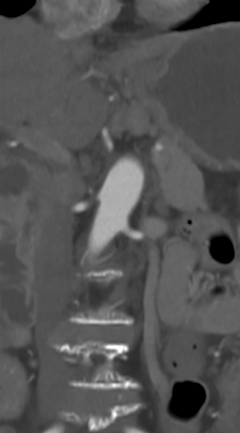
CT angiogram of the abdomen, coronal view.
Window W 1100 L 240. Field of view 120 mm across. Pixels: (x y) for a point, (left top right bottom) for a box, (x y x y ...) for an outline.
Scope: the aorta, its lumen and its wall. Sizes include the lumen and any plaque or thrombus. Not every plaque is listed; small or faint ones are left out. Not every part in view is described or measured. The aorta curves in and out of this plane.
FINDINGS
Abdominal aorta outline (122 159 130 159 137 164 142 174 142 187 126 216 126 225 117 230 100 248 93 248 91 241 100 207 100 191 110 171): no aneurysm, dissection or stenosis, up to about 17 mm wide on this picture.
Impression:
No aneurysm, dissection or stenosis here.